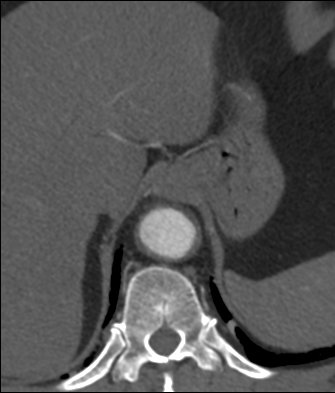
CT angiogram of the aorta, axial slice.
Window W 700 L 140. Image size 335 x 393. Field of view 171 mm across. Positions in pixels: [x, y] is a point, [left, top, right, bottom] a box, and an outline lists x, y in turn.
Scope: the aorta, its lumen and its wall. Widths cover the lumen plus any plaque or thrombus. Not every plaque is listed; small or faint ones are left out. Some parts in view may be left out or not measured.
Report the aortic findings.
Aorta outline [168, 207, 179, 208, 194, 221, 195, 225, 192, 247, 177, 258, 161, 257, 154, 252, 147, 251, 140, 244, 141, 222, 144, 218, 156, 208]: not aneurysmal, dissected or narrowed, about 28 mm across.